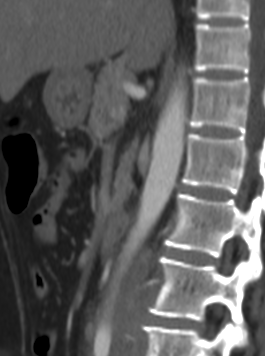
CT angiogram of the abdomen, sagittal view.
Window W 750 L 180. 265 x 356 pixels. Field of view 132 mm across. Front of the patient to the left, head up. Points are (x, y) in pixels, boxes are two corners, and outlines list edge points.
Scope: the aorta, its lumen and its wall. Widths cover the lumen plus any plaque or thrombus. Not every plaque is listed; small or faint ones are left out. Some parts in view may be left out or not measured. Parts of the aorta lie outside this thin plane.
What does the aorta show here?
Abdominal aorta outline (174, 91) (182, 91) (185, 115) (183, 148) (175, 180) (167, 200) (137, 248) (130, 255) (125, 255) (125, 248) (139, 220) (141, 198) (152, 163) (156, 131): unremarkable, only partly in this plane.